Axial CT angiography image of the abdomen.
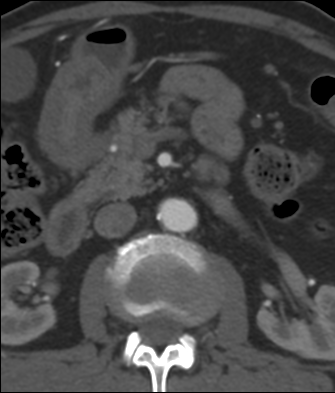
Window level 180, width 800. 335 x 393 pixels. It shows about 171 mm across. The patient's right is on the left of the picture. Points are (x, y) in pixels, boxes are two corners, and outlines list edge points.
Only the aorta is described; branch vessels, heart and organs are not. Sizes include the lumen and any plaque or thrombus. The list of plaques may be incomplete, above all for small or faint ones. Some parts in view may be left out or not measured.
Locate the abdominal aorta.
(159, 200)-(194, 230).
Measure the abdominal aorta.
Short axis about 16 mm (oblique cut).
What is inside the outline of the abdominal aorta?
Lumen: about 320 HU.
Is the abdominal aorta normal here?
Not aneurysmal, dissected or narrowed.